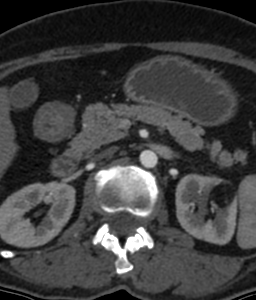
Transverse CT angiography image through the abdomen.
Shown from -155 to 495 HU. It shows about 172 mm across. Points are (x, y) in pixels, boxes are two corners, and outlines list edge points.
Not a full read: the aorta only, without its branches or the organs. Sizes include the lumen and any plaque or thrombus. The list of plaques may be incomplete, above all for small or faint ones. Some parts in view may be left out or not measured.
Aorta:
Abdominal aorta (141, 151)-(155, 166): normal, about 11 mm across.
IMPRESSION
Normal aorta here.